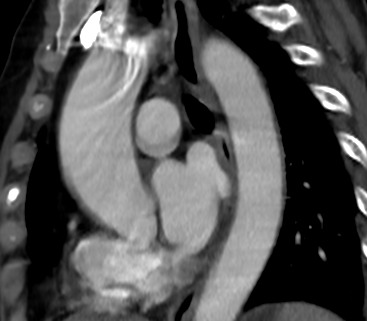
CT angiogram, oblique sagittal view along the aortic arch.
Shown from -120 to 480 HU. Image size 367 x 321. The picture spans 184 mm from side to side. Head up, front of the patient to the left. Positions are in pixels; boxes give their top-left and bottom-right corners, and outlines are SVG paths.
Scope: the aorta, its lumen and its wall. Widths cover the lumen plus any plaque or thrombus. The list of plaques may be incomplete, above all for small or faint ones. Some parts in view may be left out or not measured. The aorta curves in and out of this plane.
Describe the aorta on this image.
Ascending aorta: x1=60 y1=26 x2=156 y2=155
- finding: single lumen, without dissection or stenosis; this cut does not show the true width
- size: greatest width here about 34 mm
Descending thoracic aorta: outline M212 39L236 49L254 69L270 109L285 165V197L276 235L233 320H195L209 272L220 260L236 218L239 183L230 119L202 65V52Z
- finding: not aneurysmal, dissected or narrowed
- size: up to about 24 mm wide on this picture
- non-calcified plaque or thrombus: (x=283, y=167); (x=283, y=193)